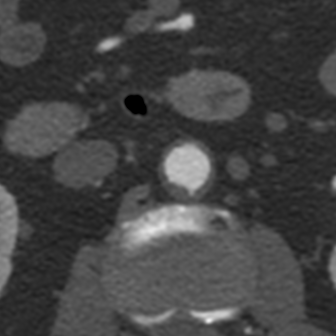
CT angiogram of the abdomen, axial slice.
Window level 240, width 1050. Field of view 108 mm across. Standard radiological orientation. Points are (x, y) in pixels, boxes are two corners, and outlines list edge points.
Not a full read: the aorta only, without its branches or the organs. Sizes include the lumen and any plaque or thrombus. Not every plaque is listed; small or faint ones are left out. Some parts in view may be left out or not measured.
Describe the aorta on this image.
Abdominal aorta (167, 147)-(207, 187): no aneurysm, dissection or stenosis, measuring 14 by 13 mm.